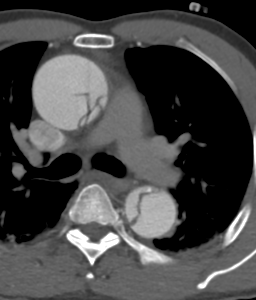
CT angiogram of the chest, axial slice.
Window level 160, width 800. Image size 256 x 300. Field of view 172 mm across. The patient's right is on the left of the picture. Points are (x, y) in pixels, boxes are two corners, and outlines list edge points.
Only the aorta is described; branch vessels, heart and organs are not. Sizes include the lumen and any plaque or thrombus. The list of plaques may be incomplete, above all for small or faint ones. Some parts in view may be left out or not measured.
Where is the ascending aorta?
Outline (63, 55) (80, 56) (91, 61) (102, 72) (106, 82) (105, 104) (88, 122) (80, 124) (75, 128) (54, 126) (41, 115) (34, 100) (33, 86) (39, 70) (53, 58).
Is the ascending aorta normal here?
Dissection.
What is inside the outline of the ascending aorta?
Patent lumen: (58, 86), around most of the circumference; outline (94, 108) (99, 109) (96, 115) (90, 120) (89, 116), on the left posterior side.
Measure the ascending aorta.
About 50 mm across.
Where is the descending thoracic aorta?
Outline (148, 186) (152, 186) (159, 192) (164, 192) (174, 205) (174, 221) (165, 232) (156, 236) (144, 236) (135, 231) (125, 212) (125, 205) (129, 195) (134, 190).
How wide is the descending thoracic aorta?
Diameter about 34 mm.
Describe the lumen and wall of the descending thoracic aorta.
True lumen: outline (139, 188) (143, 189) (137, 195) (138, 199) (135, 205) (137, 214) (130, 220) (125, 212) (125, 205) (129, 195), on the right anterior side. False lumen: (157, 214), on the left posterior side, about 310 HU.
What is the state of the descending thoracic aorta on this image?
Dissection.
The ascending aorta is involved: Stanford type A.